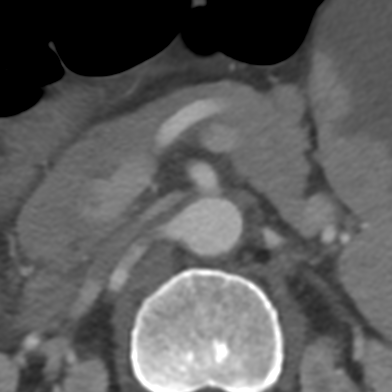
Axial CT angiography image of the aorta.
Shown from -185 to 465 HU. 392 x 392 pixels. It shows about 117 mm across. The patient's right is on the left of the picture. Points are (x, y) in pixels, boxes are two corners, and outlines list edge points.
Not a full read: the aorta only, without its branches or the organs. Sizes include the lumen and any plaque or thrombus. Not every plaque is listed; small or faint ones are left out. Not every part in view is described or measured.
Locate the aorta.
(179, 199)-(241, 254).
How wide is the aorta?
About 18 mm across.
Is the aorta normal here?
Not aneurysmal, dissected or narrowed.
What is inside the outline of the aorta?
Patent lumen: near 230 HU.